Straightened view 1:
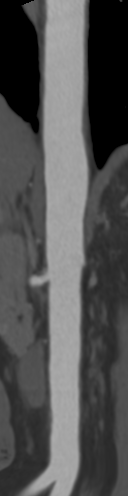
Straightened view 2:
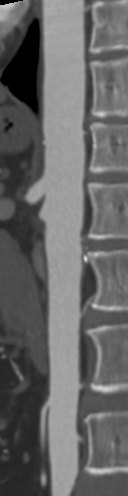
Straightened (curved planar) CT angiogram reformats of the aorta in two planes at right angles.
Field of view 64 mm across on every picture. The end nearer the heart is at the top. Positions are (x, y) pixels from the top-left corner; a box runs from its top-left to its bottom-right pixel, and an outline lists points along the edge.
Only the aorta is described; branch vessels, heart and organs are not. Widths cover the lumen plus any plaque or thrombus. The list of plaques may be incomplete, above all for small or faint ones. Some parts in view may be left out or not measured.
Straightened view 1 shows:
Aorta from the descending thoracic part to the abdominal part (42, 0)-(88, 495): no aneurysm, dissection or stenosis, up to about 22 mm wide on this picture. Non-calcified wall material: outline (83, 115) (86, 116) (87, 140) (84, 140) (82, 134).
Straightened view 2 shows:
Aorta from the descending thoracic part to the abdominal part (41, 0)-(87, 495): no aneurysm, dissection or stenosis, greatest width here about 21 mm.
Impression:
No aneurysm, dissection or stenosis here. Atherosclerosis, with non-calcified plaque or thrombus.